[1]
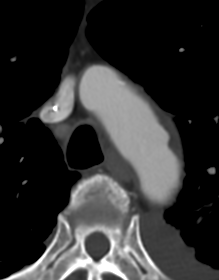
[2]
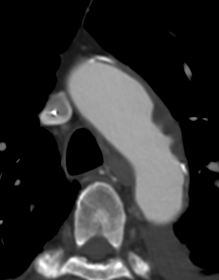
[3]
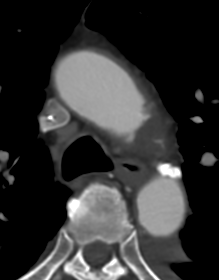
Consecutive axial CT angiography images running from head to feet.
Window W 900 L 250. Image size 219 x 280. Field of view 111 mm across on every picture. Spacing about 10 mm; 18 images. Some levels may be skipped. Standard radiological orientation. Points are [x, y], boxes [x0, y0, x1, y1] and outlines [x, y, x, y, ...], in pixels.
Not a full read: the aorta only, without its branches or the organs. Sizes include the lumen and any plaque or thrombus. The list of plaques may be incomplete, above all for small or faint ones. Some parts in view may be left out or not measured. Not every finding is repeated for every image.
Image 3. Ascending aorta outline [81, 50, 92, 50, 114, 60, 128, 72, 140, 92, 153, 101, 153, 113, 161, 133, 161, 147, 156, 154, 143, 153, 133, 146, 124, 144, 113, 134, 73, 112, 60, 99, 54, 80, 56, 64, 62, 57]: no dissection or stenosis seen; the true width is hard to judge on this cut, cut lengthwise, about 33 mm wide. Non-calcified wall material: [146, 136]. Aortic arch [137, 160, 186, 237]: no aneurysm, dissection or stenosis, short axis about 25 mm (oblique cut). Calcified plaque: [164, 167], on the anterior side.
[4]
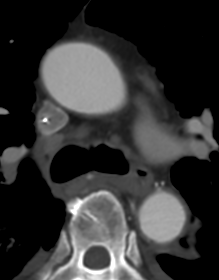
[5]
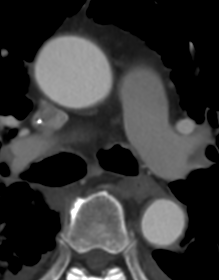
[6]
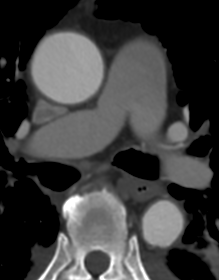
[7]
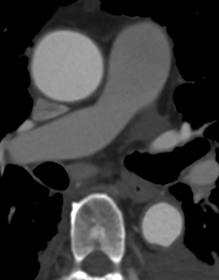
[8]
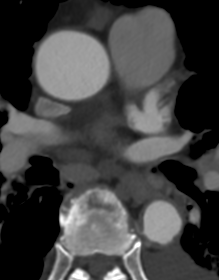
Image 4. Ascending aorta [40, 42, 125, 115]: borderline calibre; not dissected or narrowed, about 35 mm wide, cut at a slant. Descending aorta [138, 190, 186, 244]: not aneurysmal, dissected or narrowed, about 26 mm across.
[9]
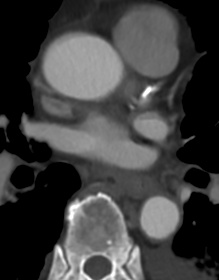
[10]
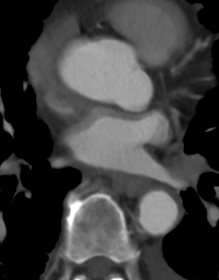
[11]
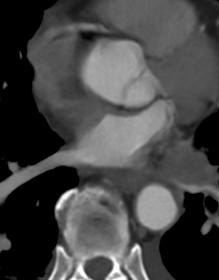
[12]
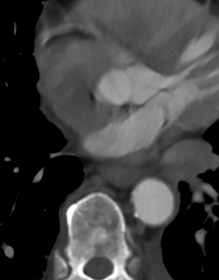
Image 11. Descending aorta [135, 183, 178, 229]: not aneurysmal, dissected or narrowed, about 23 mm across.
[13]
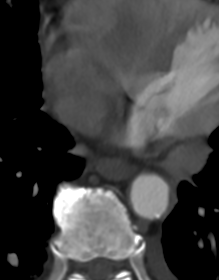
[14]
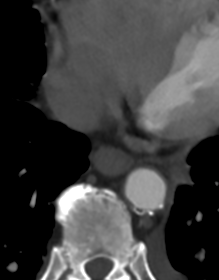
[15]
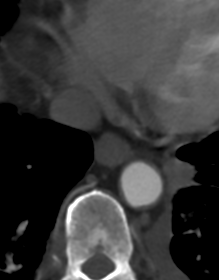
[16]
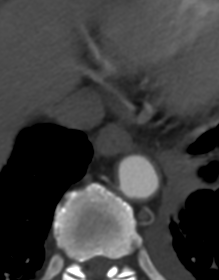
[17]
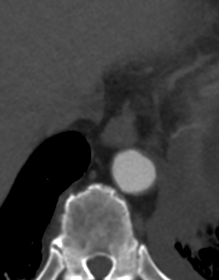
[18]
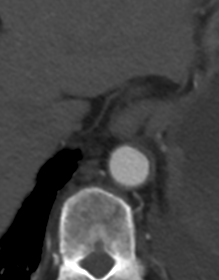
Image 17. Aorta [112, 149, 156, 192]: single lumen, without aneurysm or stenosis, about 23 mm across.
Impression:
Borderline calibre of the ascending aorta, seen from images 4 to 8. No dissection or stenosis on these images. Atherosclerosis, with calcified plaque and non-calcified plaque or thrombus.